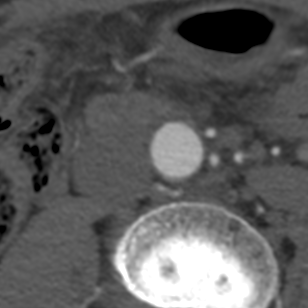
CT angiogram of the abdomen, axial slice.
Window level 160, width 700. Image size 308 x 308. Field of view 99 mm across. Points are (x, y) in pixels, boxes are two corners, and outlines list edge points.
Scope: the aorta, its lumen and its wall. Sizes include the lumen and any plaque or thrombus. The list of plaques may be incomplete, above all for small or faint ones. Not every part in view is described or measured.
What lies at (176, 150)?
Lumen of the abdominal aorta.
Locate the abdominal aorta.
(152, 123)-(201, 176).
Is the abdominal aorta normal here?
Not aneurysmal, dissected or narrowed.
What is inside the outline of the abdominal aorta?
Lumen: near 280 HU.
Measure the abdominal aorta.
About 17 mm across.